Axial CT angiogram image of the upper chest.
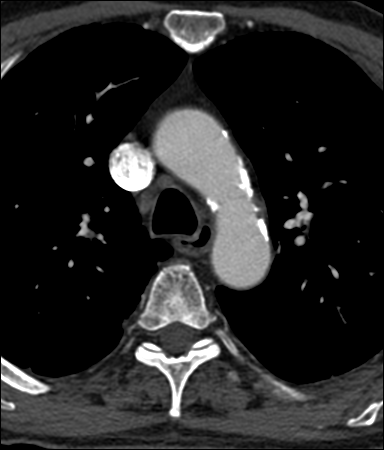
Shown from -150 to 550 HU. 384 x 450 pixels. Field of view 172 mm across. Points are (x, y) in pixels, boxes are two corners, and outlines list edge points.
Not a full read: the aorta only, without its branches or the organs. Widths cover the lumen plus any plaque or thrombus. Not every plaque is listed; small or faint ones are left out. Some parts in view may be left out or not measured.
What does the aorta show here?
Aortic arch outline (181, 110) (206, 111) (219, 121) (248, 170) (252, 192) (263, 204) (275, 261) (269, 275) (257, 285) (235, 288) (215, 275) (209, 262) (215, 235) (212, 209) (155, 154) (156, 129) (168, 116): single lumen, without aneurysm or stenosis, cut lengthwise, about 30 mm wide. Lumen: near 300 HU. Non-calcified plaque or thrombus: outline (254, 196) (263, 204) (266, 218) (257, 218) (256, 213) (260, 213) (261, 210) (252, 203); outline (270, 243) (275, 249) (275, 261) (269, 275) (264, 277) (270, 261). Wall calcification: (214, 206); (224, 133); (245, 180); (255, 209); (263, 228).